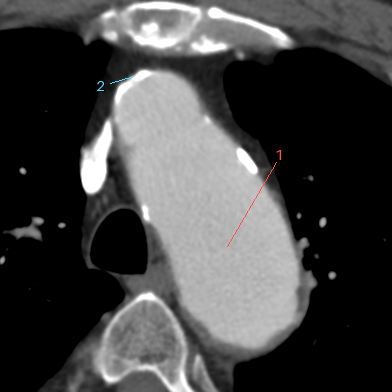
Transverse CT angiogram image through the upper chest.
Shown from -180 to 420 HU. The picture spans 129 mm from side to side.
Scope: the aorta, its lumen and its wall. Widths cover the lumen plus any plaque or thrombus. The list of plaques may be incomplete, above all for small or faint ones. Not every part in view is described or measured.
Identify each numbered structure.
1. Contrast-filled lumen of the aortic arch.
2. Wall calcification in the aortic arch.
Aneurysm in part of the aortic arch. Calcified plaque.